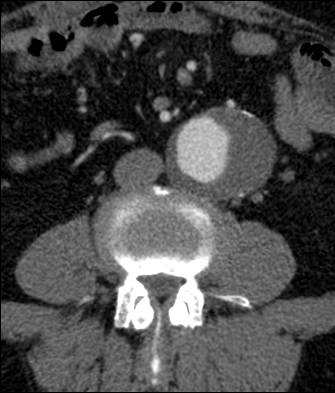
Axial CT angiography image of the abdomen.
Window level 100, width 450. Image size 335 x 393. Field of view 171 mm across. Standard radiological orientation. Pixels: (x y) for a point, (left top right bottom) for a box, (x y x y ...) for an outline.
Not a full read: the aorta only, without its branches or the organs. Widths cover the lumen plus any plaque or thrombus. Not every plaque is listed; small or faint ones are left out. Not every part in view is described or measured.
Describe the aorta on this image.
Abdominal aorta: (168 103 274 199)
- finding: aneurysm
- size: short axis about 48 mm (oblique cut)
- contrast-filled lumen: outline (205 116 223 126 223 129 230 135 226 166 213 182 195 180 183 173 177 163 178 152 176 149 179 132 192 119), on the right side, about 200 HU
- non-calcified plaque or thrombus: (251 157), around most of the circumference, about 30 HU